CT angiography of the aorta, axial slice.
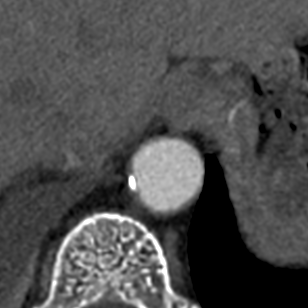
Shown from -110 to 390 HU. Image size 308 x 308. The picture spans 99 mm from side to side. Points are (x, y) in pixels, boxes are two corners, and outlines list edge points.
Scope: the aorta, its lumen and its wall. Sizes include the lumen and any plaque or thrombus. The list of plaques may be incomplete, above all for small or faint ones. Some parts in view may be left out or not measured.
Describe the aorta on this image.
[{"segment": "aorta", "location": "(127, 141)-(201, 209)", "finding": "no aneurysm, dissection or stenosis", "size": "24 x 21 mm", "calcified plaque": "(131, 181), on the right side"}]